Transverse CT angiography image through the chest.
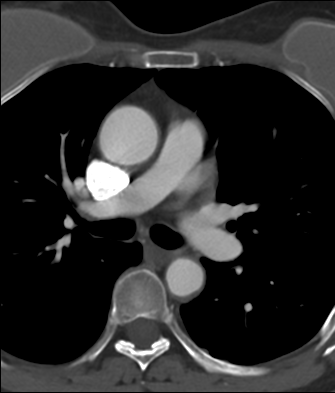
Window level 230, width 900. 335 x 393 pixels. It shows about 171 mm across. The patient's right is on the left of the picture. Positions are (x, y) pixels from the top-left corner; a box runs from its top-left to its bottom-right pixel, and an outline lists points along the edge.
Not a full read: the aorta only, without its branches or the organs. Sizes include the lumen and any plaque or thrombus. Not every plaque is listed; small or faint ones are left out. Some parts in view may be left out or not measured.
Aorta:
Ascending aorta (100, 107)-(155, 163): single lumen, without aneurysm or stenosis, about 29 mm across. Patent lumen: near 390 HU.
Descending aorta (168, 259)-(201, 299): single lumen, without aneurysm or stenosis, measuring 21 by 17 mm. Non-calcified wall material: (185, 297), along the posterior wall, about 80 HU.
IMPRESSION
No aneurysm, dissection or stenosis here. Atherosclerosis, with non-calcified plaque or thrombus.